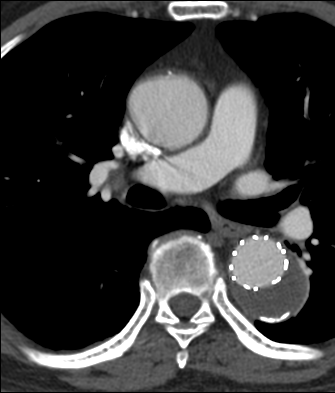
Transverse CT angiography image through the chest.
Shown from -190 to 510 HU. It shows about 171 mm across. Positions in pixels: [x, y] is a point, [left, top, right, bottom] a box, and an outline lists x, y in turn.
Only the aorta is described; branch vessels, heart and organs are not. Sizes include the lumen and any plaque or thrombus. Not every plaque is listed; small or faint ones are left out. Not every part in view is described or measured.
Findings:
Proximal ascending aorta [128, 72, 207, 150]: mild dilatation, about 40 mm across.
Descending thoracic aorta [231, 234, 307, 317]: dissection, measuring 44 by 38 mm. True lumen: outline [259, 236, 263, 236, 265, 242, 276, 242, 275, 246, 284, 257, 281, 274, 273, 278, 269, 286, 250, 287, 248, 283, 241, 286, 232, 273, 232, 261, 238, 254, 235, 250, 238, 245, 242, 248, 247, 238, 257, 242], along the right anterior wall, about 280 HU. Non-calcified wall material: [282, 297], on the left posterior side. Bright stent struts ring the lumen.
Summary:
Mild dilatation of the proximal ascending aorta. Dissection of the descending thoracic aorta.